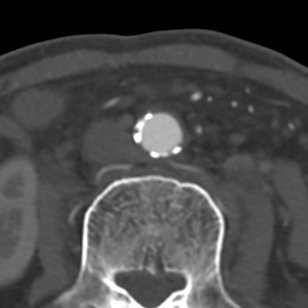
Axial CT angiogram image of the abdomen.
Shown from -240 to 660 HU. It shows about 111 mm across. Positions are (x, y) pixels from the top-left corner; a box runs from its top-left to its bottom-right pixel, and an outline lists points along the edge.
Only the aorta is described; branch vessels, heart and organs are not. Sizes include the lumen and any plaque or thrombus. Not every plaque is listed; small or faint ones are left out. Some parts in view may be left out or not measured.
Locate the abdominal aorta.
(136, 107)-(187, 156).
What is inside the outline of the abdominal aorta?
Contrast-filled lumen: outline (157, 112) (172, 116) (182, 134) (180, 143) (169, 150) (147, 150) (142, 145) (145, 123), about 390 HU. Non-calcified wall material: (165, 110), on the anterior side, near 20 HU. Calcified plaque: (137, 137), along the right wall; (148, 116), on the right anterior side; (154, 154), along the posterior wall.
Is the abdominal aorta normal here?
No aneurysm, dissection or stenosis.
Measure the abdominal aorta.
Diameter about 19 mm.